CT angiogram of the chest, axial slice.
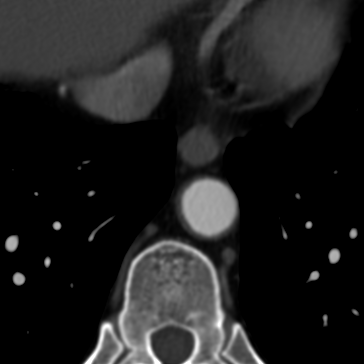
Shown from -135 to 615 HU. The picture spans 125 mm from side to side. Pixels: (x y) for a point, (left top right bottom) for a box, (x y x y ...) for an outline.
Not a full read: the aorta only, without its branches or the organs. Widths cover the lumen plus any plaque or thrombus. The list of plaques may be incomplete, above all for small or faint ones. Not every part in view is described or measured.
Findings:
Descending aorta (181 179 235 234): no aneurysm, dissection or stenosis, diameter about 19 mm.
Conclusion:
No aneurysm, dissection or stenosis here.